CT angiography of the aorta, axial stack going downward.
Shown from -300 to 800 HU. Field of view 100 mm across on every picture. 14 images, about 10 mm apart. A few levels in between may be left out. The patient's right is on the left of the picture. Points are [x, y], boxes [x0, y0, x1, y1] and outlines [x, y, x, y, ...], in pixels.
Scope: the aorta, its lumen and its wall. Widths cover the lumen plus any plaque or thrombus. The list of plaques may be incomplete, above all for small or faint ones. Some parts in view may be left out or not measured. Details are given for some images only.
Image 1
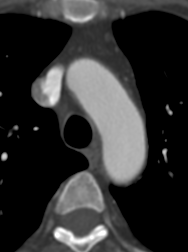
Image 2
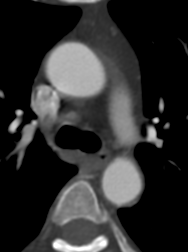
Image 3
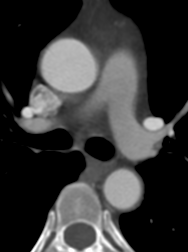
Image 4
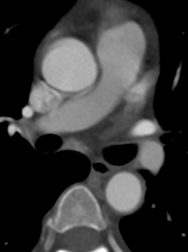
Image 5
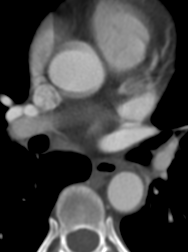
Image 4. Ascending aorta [43, 40, 95, 90]: normal, measuring 28 by 27 mm. Descending aorta [106, 172, 141, 212]: unremarkable, measuring 22 by 19 mm.
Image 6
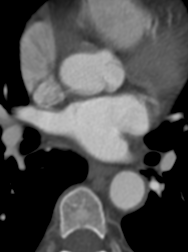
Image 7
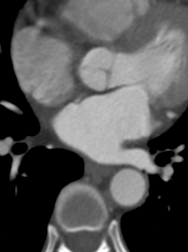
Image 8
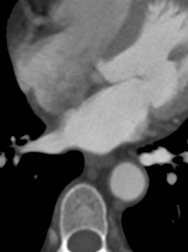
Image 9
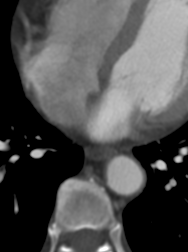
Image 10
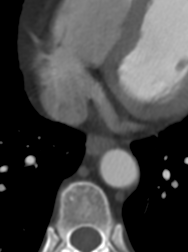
Image 7. Proximal ascending aorta [79, 49, 124, 89]: normal, 25 x 22 mm. Descending aorta [110, 168, 145, 205]: normal, diameter about 20 mm.
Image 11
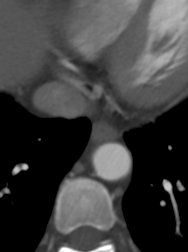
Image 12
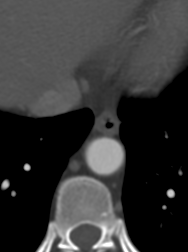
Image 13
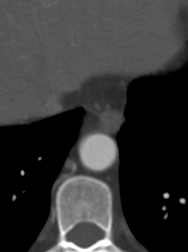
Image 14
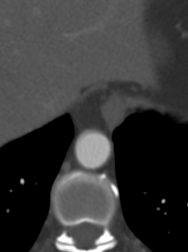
Image 11. Descending aorta [92, 143, 130, 180]: normal, diameter about 21 mm.
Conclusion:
No aneurysm, dissection or stenosis on these images.